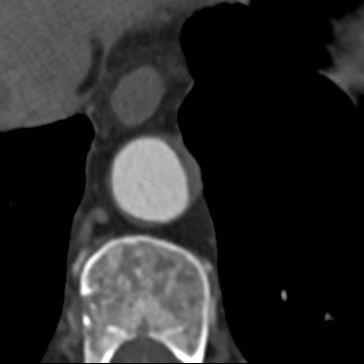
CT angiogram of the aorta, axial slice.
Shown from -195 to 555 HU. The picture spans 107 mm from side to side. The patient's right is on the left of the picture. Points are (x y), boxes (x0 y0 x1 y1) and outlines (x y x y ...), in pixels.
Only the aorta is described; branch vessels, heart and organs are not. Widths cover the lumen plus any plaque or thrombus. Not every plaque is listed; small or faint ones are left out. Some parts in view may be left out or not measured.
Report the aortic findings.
Aorta: (113 139 196 220)
- finding: no aneurysm, dissection or stenosis
- size: measuring 26 by 23 mm
- non-calcified wall material: outline (178 152 187 159 196 177 196 190 192 193 185 187 183 169 176 158), on the left side